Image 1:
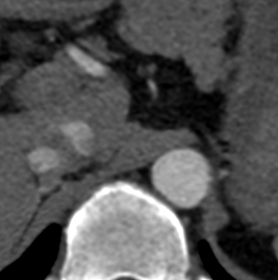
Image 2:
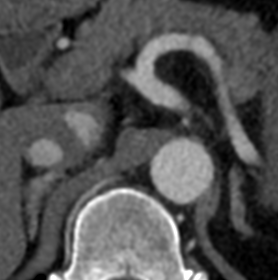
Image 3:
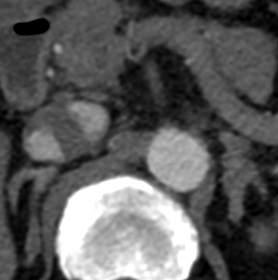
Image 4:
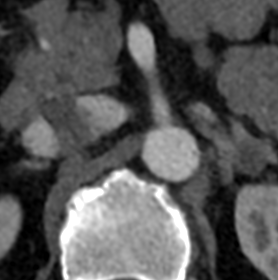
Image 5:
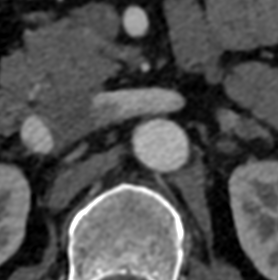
Axial CT angiography series of the aorta from top to bottom.
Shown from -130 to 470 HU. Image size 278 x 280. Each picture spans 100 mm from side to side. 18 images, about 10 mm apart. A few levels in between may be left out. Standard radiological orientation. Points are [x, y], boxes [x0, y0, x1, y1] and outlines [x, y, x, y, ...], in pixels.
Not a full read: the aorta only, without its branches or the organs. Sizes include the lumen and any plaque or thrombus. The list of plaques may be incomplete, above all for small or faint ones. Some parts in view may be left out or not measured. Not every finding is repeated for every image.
Image 5. Abdominal aorta [135, 120, 186, 170]: no aneurysm, dissection or stenosis, measuring 20 by 17 mm.
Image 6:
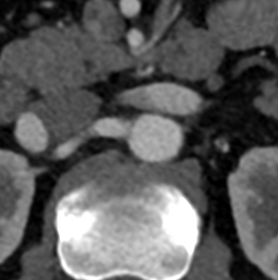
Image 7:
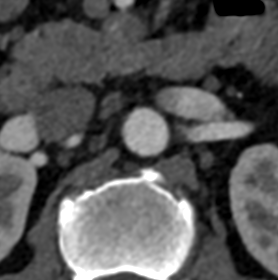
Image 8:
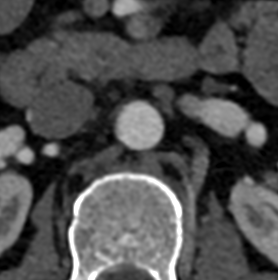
Image 7. Abdominal aorta [126, 109, 166, 153]: not aneurysmal, dissected or narrowed, measuring 16 by 15 mm.
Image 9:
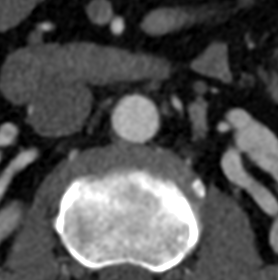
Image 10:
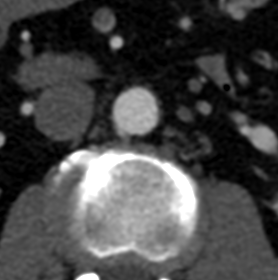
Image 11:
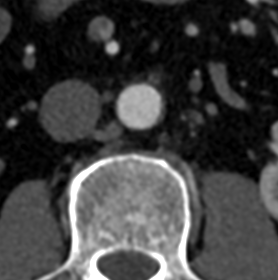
Image 9. Abdominal aorta [113, 96, 157, 140]: not aneurysmal, dissected or narrowed, about 16 mm across.
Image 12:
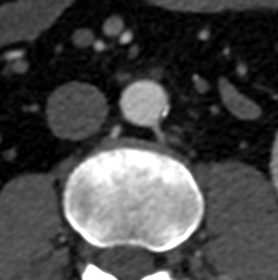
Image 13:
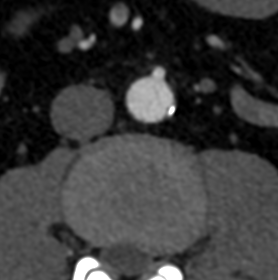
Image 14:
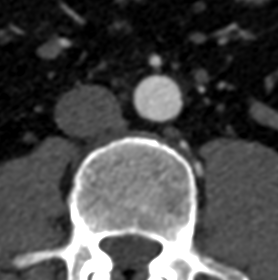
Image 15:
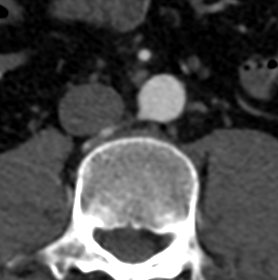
Image 13. Abdominal aorta [128, 78, 173, 119]: no aneurysm, dissection or stenosis, diameter about 16 mm. Calcified plaque: [172, 109], along the left posterior wall.
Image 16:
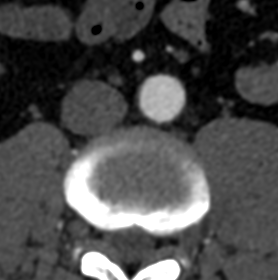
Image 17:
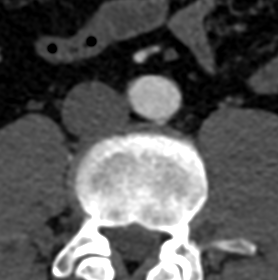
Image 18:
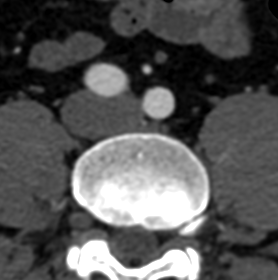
Image 16. Abdominal aorta [141, 76, 183, 119]: not aneurysmal, dissected or narrowed, 16 x 16 mm.
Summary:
No aneurysm, dissection or stenosis on these images. Atherosclerosis, with aortic wall calcification.